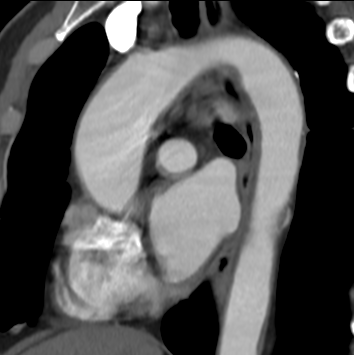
Oblique sagittal (candy-cane) CT angiogram reformat of the thoracic aorta.
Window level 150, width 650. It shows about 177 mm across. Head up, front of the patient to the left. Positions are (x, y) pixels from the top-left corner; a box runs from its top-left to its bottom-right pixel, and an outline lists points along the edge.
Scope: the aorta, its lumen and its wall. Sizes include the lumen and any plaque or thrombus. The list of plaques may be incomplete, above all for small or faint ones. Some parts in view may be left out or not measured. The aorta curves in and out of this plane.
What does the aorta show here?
Aorta from the ascending part to the diaphragm outline (237, 38) (281, 58) (296, 73) (304, 99) (298, 178) (290, 207) (281, 211) (255, 354) (220, 354) (234, 268) (251, 232) (259, 151) (259, 118) (239, 67) (210, 60) (159, 110) (140, 155) (140, 201) (90, 201) (72, 166) (79, 163) (77, 142) (88, 107) (129, 58) (173, 48) (197, 52): single lumen, without aneurysm or stenosis, greatest width here about 33 mm. Non-calcified wall material: outline (296, 171) (298, 178) (294, 181) (295, 191) (292, 195) (292, 203) (288, 209) (283, 209) (282, 206) (288, 197); (300, 147); outline (298, 94) (304, 99) (303, 114) (300, 112).